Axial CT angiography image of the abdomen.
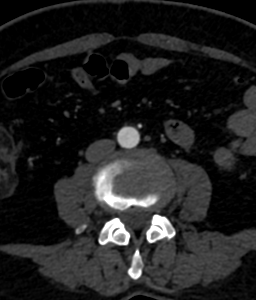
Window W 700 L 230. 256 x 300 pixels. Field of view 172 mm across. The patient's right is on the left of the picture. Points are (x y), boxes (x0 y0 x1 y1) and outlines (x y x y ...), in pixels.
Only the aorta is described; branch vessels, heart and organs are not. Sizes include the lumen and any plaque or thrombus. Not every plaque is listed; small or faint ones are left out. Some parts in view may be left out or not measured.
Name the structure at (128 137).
Lumen of the abdominal aorta.
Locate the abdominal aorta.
(118 127 138 147).
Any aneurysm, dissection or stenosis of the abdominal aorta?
Unremarkable.
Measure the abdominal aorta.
15 x 14 mm.
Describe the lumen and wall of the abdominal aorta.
Lumen: near 340 HU.